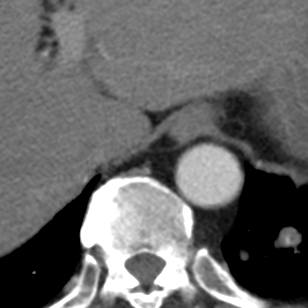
CT angiogram of the aorta, axial slice.
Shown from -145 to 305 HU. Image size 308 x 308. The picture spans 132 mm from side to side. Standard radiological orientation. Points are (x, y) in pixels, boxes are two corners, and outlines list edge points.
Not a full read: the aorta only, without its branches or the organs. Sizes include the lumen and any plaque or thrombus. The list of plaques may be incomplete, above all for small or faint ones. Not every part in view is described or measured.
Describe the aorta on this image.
Aorta: (179, 146)-(239, 203)
- finding: no aneurysm, dissection or stenosis
- size: diameter about 26 mm
- lumen: near 190 HU